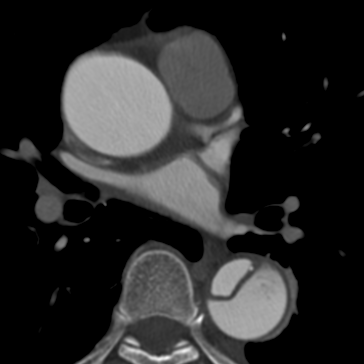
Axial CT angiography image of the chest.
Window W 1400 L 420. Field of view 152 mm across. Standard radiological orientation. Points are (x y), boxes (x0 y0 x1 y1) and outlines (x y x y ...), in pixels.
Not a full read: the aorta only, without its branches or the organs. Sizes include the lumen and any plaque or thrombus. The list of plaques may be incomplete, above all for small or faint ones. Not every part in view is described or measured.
Findings:
Proximal ascending aorta (63 54 170 155): mildly dilated, about 44 mm across. Patent lumen: near 630 HU.
Descending thoracic aorta (208 259 293 340): dissection, measuring 37 by 34 mm. True lumen: (227 277), on the right anterior side, near 610 HU. False lumen: outline (262 264 269 264 276 269 284 280 287 290 284 314 266 337 251 340 231 337 222 332 211 319 208 299 231 299), about 600 HU.
Conclusion:
Mild dilatation of the proximal ascending aorta. Dissection of the descending thoracic aorta. The ascending aorta is spared here and on the rest of the scan: Stanford type B.